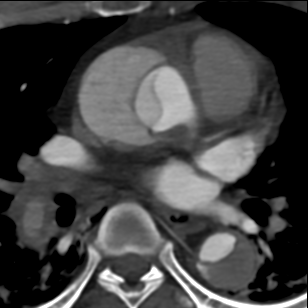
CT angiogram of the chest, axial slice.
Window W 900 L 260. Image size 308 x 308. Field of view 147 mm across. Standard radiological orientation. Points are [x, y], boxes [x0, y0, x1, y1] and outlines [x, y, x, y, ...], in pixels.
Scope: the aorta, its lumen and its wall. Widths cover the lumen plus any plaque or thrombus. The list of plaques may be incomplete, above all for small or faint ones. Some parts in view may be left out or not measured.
Aorta:
Proximal ascending aorta [80, 48, 195, 143]: dissected, with a true and a false lumen, measuring 54 by 44 mm. True lumen: [163, 100], along the left wall, about 440 HU. False lumen: [116, 74], along the right anterior wall, about 270 HU.
Descending aorta [200, 233, 255, 288]: dissection, with two lumens, measuring 29 by 23 mm. True lumen: outline [218, 233, 232, 235, 235, 238, 233, 246, 222, 258, 216, 261, 203, 261, 200, 258, 201, 247, 209, 237], on the right anterior side. False lumen: [236, 271], along the left posterior wall, about 100 HU.
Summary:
Dissection of the proximal ascending aorta and descending aorta. Stanford type A dissection, since it involves the ascending aorta.